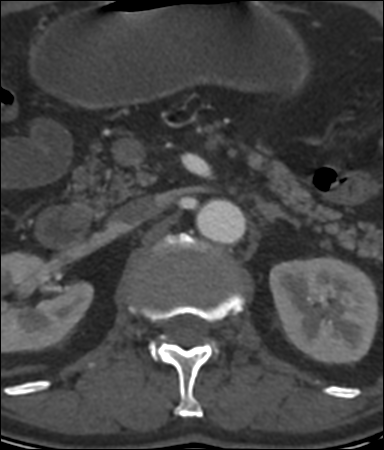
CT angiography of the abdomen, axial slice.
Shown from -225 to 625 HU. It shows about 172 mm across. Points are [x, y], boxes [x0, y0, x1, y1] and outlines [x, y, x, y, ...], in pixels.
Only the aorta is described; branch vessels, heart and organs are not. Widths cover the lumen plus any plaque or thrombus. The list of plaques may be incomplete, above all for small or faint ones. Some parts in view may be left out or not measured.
Findings:
Abdominal aorta outline [210, 200, 230, 201, 242, 212, 245, 230, 236, 242, 220, 243, 200, 232, 197, 226, 198, 210]: no aneurysm, dissection or stenosis, 23 x 19 mm.
Conclusion:
No aneurysm, dissection or stenosis here.